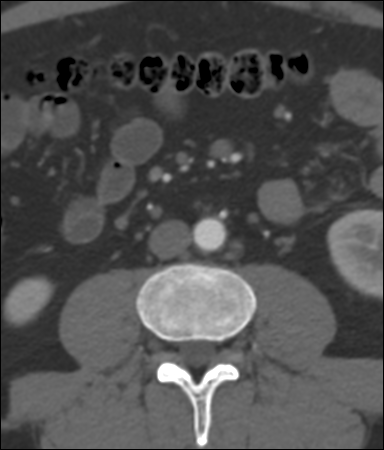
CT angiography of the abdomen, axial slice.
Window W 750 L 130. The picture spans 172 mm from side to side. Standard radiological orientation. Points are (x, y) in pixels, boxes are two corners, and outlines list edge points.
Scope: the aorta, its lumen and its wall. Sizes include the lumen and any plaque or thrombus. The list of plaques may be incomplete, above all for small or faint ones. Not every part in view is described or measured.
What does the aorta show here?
[{"segment": "abdominal aorta", "location": "outline (202, 221) (217, 221) (221, 225) (222, 241) (215, 248) (204, 248) (195, 240) (195, 230)", "finding": "unremarkable", "size": "13 x 12 mm"}]